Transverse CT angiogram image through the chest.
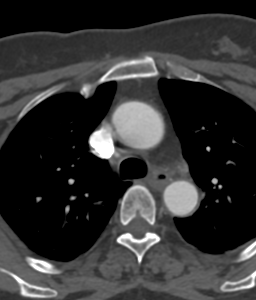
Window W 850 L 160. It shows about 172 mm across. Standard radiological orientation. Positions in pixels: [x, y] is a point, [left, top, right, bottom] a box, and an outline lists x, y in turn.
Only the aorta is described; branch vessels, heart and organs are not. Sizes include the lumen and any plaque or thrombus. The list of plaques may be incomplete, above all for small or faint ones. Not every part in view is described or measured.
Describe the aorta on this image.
Ascending aorta [113, 102, 162, 147]: not aneurysmal, dissected or narrowed, about 29 mm wide, cut at a slant.
Descending thoracic aorta [164, 181, 196, 214]: normal, measuring 23 by 22 mm.